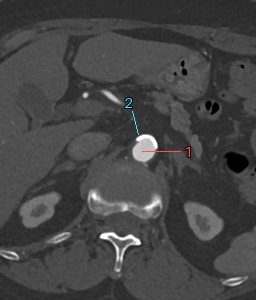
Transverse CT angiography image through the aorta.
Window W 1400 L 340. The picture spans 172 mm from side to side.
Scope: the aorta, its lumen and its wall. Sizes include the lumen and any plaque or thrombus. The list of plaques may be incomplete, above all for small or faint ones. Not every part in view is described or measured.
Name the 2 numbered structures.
1. Lumen of the aorta.
2. Wall calcification in the aorta.
No aneurysm, dissection or stenosis here. Atherosclerosis, with aortic wall calcification.